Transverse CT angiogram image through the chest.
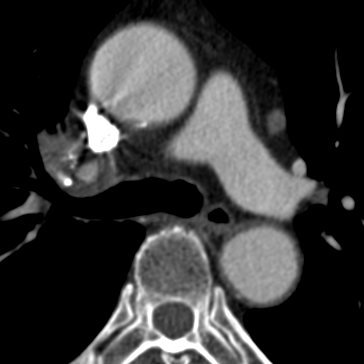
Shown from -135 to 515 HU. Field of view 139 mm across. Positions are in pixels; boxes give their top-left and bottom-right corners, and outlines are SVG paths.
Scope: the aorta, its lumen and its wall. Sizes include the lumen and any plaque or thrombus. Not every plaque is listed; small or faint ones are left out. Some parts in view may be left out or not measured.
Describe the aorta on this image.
Ascending aorta: outline M140 23L159 26L173 34L187 50L195 70L194 90L187 106L176 117L167 122L151 124L146 129H137L109 112L94 97L91 82V64L98 46L119 28Z
- finding: mildly dilated
- size: measuring 41 by 39 mm
- calcified plaque: (x=144, y=124), along the posterior wall
Descending thoracic aorta: outline M261 225H270L282 231L292 241L296 251V277L271 302H251L243 297L223 274L221 266L223 247L240 232Z
- finding: not aneurysmal, dissected or narrowed
- size: 29 x 29 mm
- lumen: near 260 HU